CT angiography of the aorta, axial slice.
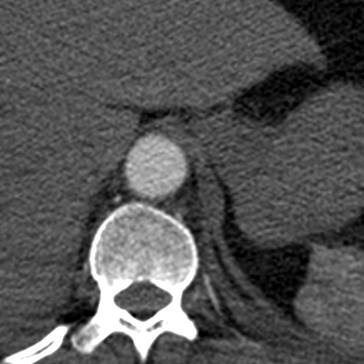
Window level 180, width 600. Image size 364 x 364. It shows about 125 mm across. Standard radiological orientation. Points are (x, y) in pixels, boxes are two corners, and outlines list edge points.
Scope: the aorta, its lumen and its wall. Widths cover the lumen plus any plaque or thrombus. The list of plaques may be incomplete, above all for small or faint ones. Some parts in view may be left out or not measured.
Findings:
Aorta (126, 135)-(185, 196): not aneurysmal, dissected or narrowed, about 21 mm across.
Summary:
No aneurysm, dissection or stenosis here.